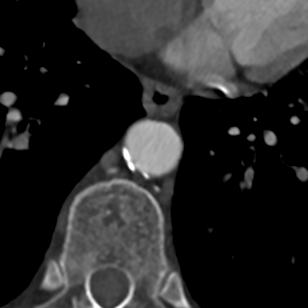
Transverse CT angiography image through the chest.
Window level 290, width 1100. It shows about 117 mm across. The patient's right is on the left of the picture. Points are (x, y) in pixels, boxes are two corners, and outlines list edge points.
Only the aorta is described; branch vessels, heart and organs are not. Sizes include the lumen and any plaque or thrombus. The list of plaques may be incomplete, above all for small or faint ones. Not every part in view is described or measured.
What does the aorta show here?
Descending thoracic aorta (122, 120)-(181, 180): no aneurysm, dissection or stenosis, 23 x 22 mm. Calcified plaque: (126, 155), on the right posterior side; (146, 175), along the posterior wall.